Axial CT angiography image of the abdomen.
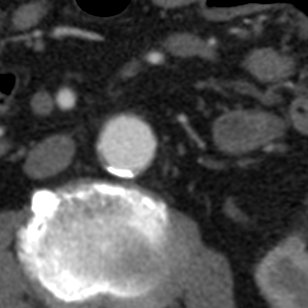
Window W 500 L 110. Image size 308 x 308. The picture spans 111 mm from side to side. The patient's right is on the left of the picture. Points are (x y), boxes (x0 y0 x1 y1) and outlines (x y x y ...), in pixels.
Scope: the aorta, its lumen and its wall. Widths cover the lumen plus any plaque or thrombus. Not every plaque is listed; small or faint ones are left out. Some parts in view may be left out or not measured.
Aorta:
Abdominal aorta outline (117 118 141 121 153 138 151 157 134 176 113 174 102 165 102 135): no aneurysm, dissection or stenosis, about 20 mm across. Patent lumen: near 230 HU. Wall calcification: (121 173), on the posterior side.
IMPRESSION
No aneurysm, dissection or stenosis here. Atherosclerosis, with aortic wall calcification.